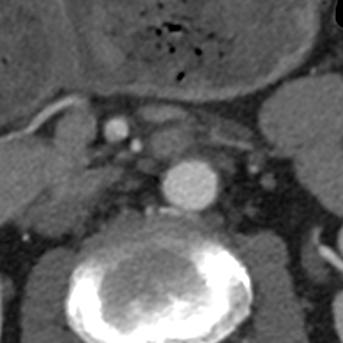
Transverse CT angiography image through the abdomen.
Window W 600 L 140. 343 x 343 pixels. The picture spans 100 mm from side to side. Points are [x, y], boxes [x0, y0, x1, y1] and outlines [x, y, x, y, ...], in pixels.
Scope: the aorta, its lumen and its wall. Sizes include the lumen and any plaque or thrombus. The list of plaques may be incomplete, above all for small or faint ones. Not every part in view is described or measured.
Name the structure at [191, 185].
Contrast-filled lumen of the abdominal aorta.
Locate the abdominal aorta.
Outline [182, 163, 204, 163, 216, 175, 213, 196, 201, 208, 183, 208, 166, 194, 168, 173].
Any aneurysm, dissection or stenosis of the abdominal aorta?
No aneurysm, dissection or stenosis.
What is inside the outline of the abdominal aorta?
Contrast-filled lumen: near 250 HU.
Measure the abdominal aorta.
15 x 13 mm.